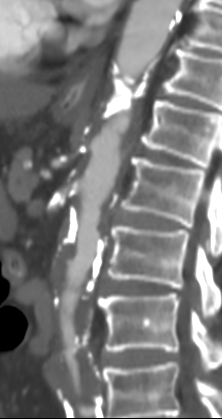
Sagittal CT angiogram reformat of the abdominal aorta.
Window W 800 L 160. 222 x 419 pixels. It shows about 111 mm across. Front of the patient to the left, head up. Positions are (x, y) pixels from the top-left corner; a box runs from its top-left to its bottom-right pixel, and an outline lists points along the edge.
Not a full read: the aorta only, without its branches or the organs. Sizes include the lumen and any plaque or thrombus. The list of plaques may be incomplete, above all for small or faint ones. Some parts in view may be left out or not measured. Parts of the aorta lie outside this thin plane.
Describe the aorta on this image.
Aorta from the descending thoracic part to the diaphragm outline (136, 0) (187, 0) (188, 3) (173, 33) (157, 53) (158, 62) (148, 72) (142, 104) (101, 106) (107, 95) (109, 74) (118, 58) (125, 22) (132, 13) (132, 2): single lumen, without aneurysm or stenosis, cut off-center by this plane. Contrast-filled lumen: outline (139, 0) (181, 0) (179, 5) (173, 9) (173, 17) (168, 20) (165, 27) (165, 39) (159, 51) (146, 62) (142, 71) (134, 78) (129, 73) (122, 72) (117, 60) (133, 5), near 290 HU. Non-calcified wall material: (110, 92); (137, 103); (183, 4). Wall calcification: (114, 106); (178, 16).
Abdominal aorta outline (100, 106) (141, 106) (140, 126) (106, 214) (108, 231) (102, 236) (111, 238) (88, 307) (93, 316) (85, 350) (102, 378) (103, 397) (92, 401) (102, 403) (104, 417) (66, 417) (44, 378) (44, 364) (58, 345) (50, 280) (69, 223) (69, 202) (60, 187) (84, 158) (77, 148) (80, 134): narrowed lumen (stenosis), up to about 24 mm wide on this picture. Contrast-filled lumen: outline (120, 111) (129, 116) (118, 135) (120, 160) (99, 206) (99, 235) (89, 259) (91, 266) (78, 286) (70, 316) (77, 367) (74, 377) (66, 359) (62, 298) (68, 287) (68, 261) (77, 252) (82, 210) (83, 195) (75, 185) (89, 175) (92, 140), about 300 HU. Non-calcified wall material: outline (58, 310) (61, 311) (65, 359) (74, 385) (78, 385) (74, 354) (79, 348) (85, 350) (97, 379) (96, 394) (90, 398) (94, 405) (81, 406) (80, 417) (75, 417) (74, 407) (64, 397) (62, 389) (50, 386) (44, 378) (45, 366) (53, 348) (58, 345) (53, 317); outline (68, 244) (75, 244) (76, 252) (73, 258) (67, 260) (67, 287) (60, 296) (58, 289) (53, 287) (51, 279) (56, 258); outline (133, 107) (140, 108) (139, 133) (128, 153) (121, 155) (120, 134) (128, 126) (129, 113). Wall calcification: (70, 416); (72, 233); (86, 130); (97, 263); (100, 416); (112, 108).